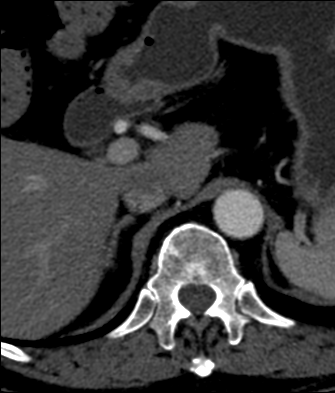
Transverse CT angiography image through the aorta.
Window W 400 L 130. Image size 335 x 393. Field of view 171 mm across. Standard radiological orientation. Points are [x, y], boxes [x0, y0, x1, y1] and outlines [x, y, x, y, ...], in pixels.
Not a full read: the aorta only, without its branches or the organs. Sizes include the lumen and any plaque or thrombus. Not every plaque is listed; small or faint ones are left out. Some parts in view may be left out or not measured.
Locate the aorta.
[215, 191, 262, 236].
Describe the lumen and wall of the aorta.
Patent lumen: near 180 HU.
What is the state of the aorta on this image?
Single lumen, without aneurysm or stenosis.
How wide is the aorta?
25 x 23 mm.